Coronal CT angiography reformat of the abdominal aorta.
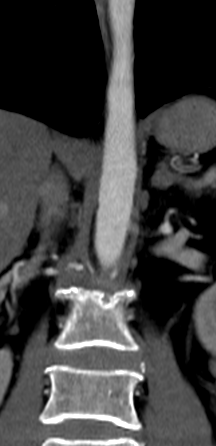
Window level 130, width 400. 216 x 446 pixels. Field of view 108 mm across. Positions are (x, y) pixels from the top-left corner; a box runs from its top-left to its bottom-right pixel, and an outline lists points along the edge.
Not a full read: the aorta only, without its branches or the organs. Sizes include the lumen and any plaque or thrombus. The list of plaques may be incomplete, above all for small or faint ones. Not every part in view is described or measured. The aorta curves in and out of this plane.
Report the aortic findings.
Aorta from the descending thoracic part to the abdominal part outline (108, 0) (133, 0) (130, 21) (130, 86) (133, 101) (133, 149) (137, 169) (130, 206) (132, 211) (129, 215) (129, 226) (121, 251) (114, 264) (104, 267) (96, 251) (95, 233) (99, 207) (99, 181) (103, 172) (108, 120) (107, 93) (115, 57) (114, 31): no aneurysm, dissection or stenosis, greatest width here about 17 mm.